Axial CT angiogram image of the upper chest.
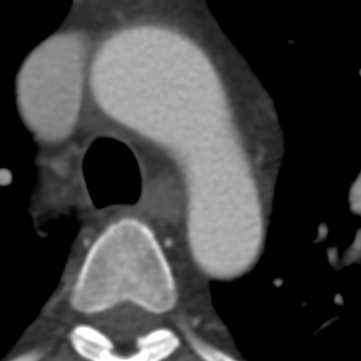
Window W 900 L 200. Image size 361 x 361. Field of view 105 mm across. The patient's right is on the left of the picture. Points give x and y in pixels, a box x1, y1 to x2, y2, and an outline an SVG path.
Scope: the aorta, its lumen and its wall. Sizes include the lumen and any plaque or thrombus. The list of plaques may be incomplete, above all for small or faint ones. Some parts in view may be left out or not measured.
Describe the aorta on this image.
Aortic arch outline M140 26L165 28L186 38L200 49L219 80L235 142L244 155L260 206L258 248L253 259L236 274H211L194 259L187 236L190 193L181 161L165 145L112 117L93 94L91 66L98 49L112 35Z: unremarkable, cut lengthwise, about 30 mm wide.